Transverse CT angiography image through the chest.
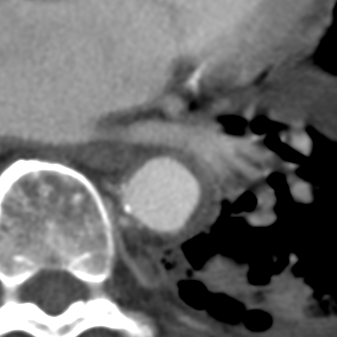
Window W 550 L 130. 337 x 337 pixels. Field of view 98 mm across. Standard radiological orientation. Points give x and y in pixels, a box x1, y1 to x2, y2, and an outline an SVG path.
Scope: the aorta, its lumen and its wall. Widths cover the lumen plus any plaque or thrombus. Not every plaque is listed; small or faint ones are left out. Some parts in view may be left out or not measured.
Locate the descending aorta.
x1=122 y1=157 x2=215 y2=232.
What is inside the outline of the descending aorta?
Lumen: outline M155 159L175 161L197 183V201L176 229L150 227L136 216L134 202L124 197V187L148 161Z, taking 65% of the vessel's area. Wall thickening: outline M179 159L196 161L215 180L213 213L187 232H179L178 228L198 201V183L178 163Z, along the left wall, about 40 HU.
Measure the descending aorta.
29 x 22 mm.
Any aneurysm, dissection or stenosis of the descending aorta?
Non-enhancing wall thickening beside the lumen.